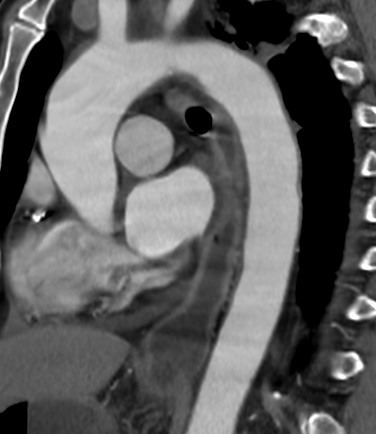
Oblique sagittal (candy-cane) CT angiography reformat of the thoracic aorta.
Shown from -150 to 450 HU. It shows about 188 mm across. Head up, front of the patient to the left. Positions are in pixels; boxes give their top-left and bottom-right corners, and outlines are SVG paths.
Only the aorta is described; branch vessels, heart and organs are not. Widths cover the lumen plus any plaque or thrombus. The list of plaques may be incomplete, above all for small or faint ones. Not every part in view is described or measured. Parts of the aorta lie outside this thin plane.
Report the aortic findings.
[{"segment": "aorta from the ascending part to the diaphragm", "location": "outline M121 35L130 44H219L258 64L294 142L298 219L290 265L232 433L188 432L241 280L237 275L244 271L251 187L233 117L196 76L176 68L137 93L119 117L111 142L114 181H54L42 150L56 82L100 37Z", "finding": "borderline in width in the ascending part, below aneurysm size; no dissection or stenosis", "size": "up to about 36 mm wide on this picture"}]